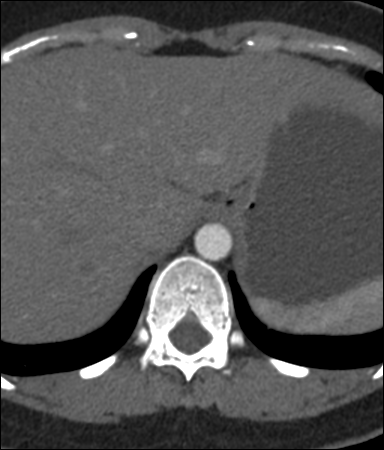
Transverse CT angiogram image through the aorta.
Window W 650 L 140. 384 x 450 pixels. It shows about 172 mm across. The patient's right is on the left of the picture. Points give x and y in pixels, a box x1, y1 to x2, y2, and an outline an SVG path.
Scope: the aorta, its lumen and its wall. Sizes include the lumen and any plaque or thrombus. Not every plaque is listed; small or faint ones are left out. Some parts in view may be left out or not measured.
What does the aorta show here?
Aorta outline M207 225H218L230 237L228 250L218 258L204 257L198 251L197 235Z: unremarkable, measuring 15 by 15 mm.